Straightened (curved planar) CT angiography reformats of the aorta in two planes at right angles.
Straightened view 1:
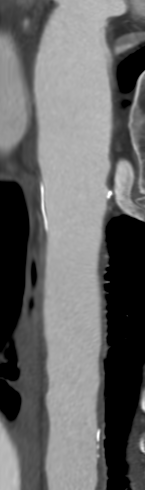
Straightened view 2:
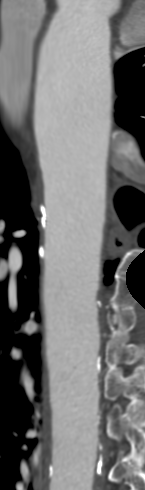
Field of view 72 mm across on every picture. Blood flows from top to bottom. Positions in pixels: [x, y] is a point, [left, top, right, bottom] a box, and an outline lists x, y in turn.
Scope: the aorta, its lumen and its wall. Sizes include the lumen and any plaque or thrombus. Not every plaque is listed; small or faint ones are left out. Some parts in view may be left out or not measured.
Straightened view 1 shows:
Aorta from the ascending part to the descending thoracic part outline [54, 0, 89, 0, 111, 59, 107, 73, 110, 169, 106, 178, 113, 195, 101, 222, 108, 258, 99, 278, 108, 323, 102, 338, 106, 345, 103, 354, 98, 354, 103, 383, 103, 489, 43, 487, 46, 239, 34, 73]: slightly wide in the ascending part (borderline), with no dissection or stenosis, up to about 38 mm wide on this picture. Non-calcified plaque or thrombus: outline [45, 413, 48, 415, 49, 426, 46, 442, 42, 440, 45, 437, 42, 421]; outline [99, 469, 103, 473, 103, 489, 95, 489]; outline [102, 243, 105, 245, 104, 252, 108, 258, 102, 272, 99, 273, 98, 260, 100, 257, 98, 254]. Wall calcification: [42, 189]; [97, 435]; [109, 192]; [109, 195].
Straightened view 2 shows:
Aorta from the ascending part to the descending thoracic part outline [57, 0, 90, 0, 98, 22, 110, 35, 105, 243, 99, 258, 99, 289, 104, 299, 100, 330, 104, 341, 99, 348, 101, 489, 42, 489, 41, 364, 46, 329, 45, 267, 39, 238, 44, 202, 39, 189, 43, 175, 34, 102, 40, 45]: borderline in width in the ascending part, below aneurysm size; no dissection or stenosis, up to about 38 mm wide on this picture. Non-calcified plaque or thrombus: [47, 424]; [97, 482]. Wall calcification: [43, 221]; [98, 366]; [99, 465].
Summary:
Borderline calibre of the ascending aorta. Calcified plaque and non-calcified plaque or thrombus.